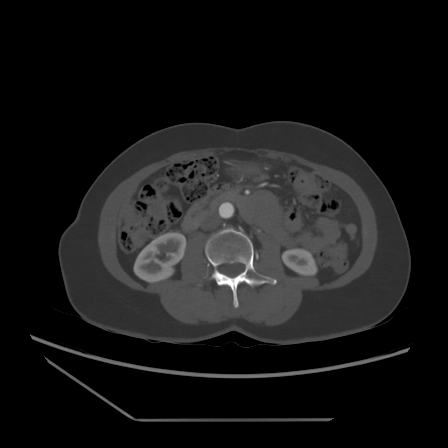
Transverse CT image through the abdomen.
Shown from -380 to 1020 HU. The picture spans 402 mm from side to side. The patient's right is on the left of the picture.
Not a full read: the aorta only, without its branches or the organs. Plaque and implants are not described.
Aortic parts shown: abdominal aorta.
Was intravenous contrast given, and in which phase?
Contrast-enhanced, arterial phase. Attenuation in the aorta is near 510 HU.
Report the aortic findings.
No aneurysm or dissection.